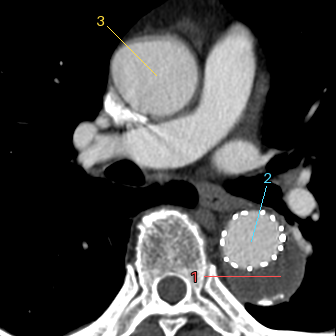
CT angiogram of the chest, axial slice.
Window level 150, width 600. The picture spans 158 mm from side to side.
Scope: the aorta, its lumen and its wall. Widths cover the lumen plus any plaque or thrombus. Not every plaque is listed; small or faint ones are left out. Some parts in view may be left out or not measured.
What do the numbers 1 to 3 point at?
1. Non-calcified plaque or thrombus in the descending aorta.
2. True lumen of the descending aorta.
3. Lumen of the proximal ascending aorta.
Mild dilatation of the proximal ascending aorta. Dissection of the descending aorta.